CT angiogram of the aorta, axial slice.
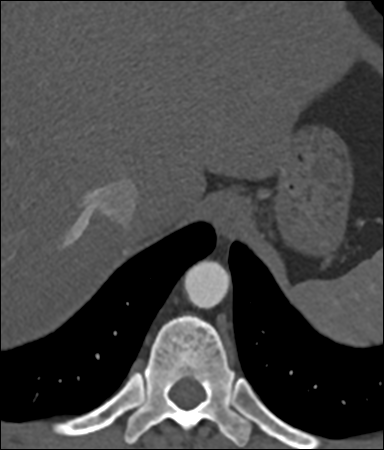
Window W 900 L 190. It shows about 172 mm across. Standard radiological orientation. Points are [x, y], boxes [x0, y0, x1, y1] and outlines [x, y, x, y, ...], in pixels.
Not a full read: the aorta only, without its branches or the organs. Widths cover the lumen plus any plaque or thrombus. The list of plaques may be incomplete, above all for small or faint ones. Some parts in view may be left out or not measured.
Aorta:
Aorta [186, 263, 228, 306]: single lumen, without aneurysm or stenosis, 20 x 19 mm. Patent lumen: about 340 HU.
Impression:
No aneurysm, dissection or stenosis here.